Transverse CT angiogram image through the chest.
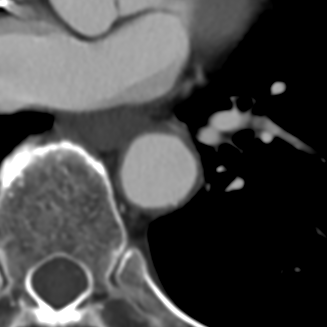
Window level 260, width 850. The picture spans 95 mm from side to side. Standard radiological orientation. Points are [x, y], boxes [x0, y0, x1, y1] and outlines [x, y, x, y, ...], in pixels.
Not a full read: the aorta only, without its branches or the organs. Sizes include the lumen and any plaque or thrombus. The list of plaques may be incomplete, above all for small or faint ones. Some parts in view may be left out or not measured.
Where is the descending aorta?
[122, 136, 193, 206].
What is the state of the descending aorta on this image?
Single lumen, without aneurysm or stenosis.
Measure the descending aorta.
22 x 21 mm.
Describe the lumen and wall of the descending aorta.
Lumen: about 380 HU.